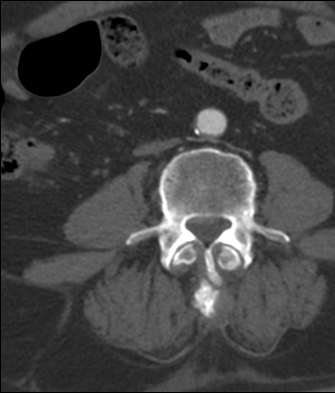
CT angiogram of the abdomen, axial slice.
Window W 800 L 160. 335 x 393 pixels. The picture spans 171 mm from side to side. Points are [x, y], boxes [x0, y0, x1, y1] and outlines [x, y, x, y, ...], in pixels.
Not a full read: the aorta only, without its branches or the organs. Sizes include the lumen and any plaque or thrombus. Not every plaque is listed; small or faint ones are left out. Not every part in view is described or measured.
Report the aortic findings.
Abdominal aorta: outline [204, 109, 215, 109, 223, 115, 224, 129, 215, 138, 202, 137, 195, 131, 195, 118]
- finding: no aneurysm, dissection or stenosis
- size: diameter about 16 mm
- lumen: [211, 122], about 310 HU
- non-calcified wall material: [208, 136], along the posterior wall
- calcified plaque: [197, 131], on the right posterior side